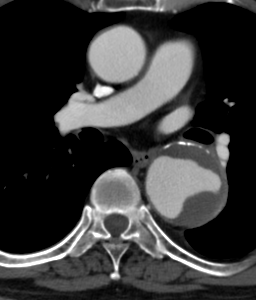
Transverse CT angiogram image through the chest.
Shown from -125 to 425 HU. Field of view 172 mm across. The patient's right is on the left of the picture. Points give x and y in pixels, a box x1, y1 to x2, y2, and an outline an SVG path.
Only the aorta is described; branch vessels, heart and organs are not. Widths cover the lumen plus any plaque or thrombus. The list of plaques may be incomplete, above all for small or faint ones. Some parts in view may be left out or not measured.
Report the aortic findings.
Ascending aorta: x1=89 y1=26 x2=144 y2=81
- finding: borderline in width, below aneurysm size; no dissection or stenosis
- size: about 37 mm across
- lumen: near 260 HU
Descending aorta: x1=146 y1=141 x2=228 y2=225
- finding: aneurysmal
- size: diameter about 56 mm
- lumen: outline M160 157L190 160L199 167L211 171L218 176L220 182L218 189L215 191L205 189L188 195L182 202L181 209L174 217H168L162 214L151 200L146 187L150 167L154 160Z
- non-calcified plaque or thrombus: (x=200, y=207), on the left posterior side, near 40 HU
- wall calcification: (x=182, y=143), along the anterior wall